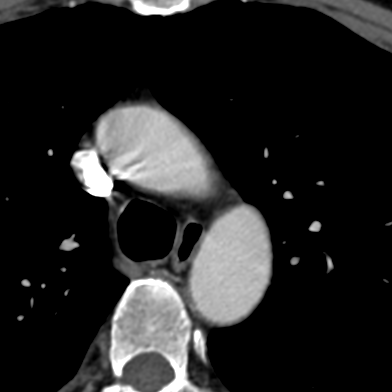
CT angiography of the chest, axial slice.
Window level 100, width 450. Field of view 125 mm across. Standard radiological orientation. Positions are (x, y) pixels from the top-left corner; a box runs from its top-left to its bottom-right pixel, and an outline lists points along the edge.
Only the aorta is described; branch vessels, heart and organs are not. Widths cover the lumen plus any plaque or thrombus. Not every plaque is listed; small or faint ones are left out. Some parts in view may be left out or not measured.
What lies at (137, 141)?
Lumen of the ascending aorta.
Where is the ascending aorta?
(97, 107)-(208, 193).
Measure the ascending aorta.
Short axis about 24 mm (oblique cut).
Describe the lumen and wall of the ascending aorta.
Lumen: about 200 HU.
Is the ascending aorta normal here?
Not aneurysmal, dissected or narrowed.
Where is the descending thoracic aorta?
(190, 206)-(269, 321).
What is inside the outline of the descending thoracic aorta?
Lumen: about 200 HU.
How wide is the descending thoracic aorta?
About 24 mm wide, cut at a slant.
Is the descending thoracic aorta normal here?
Single lumen, without aneurysm or stenosis.